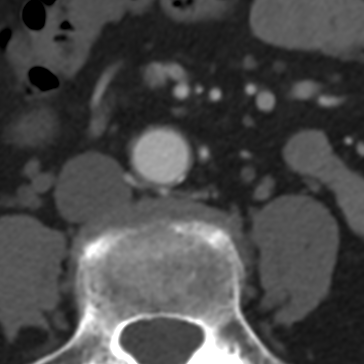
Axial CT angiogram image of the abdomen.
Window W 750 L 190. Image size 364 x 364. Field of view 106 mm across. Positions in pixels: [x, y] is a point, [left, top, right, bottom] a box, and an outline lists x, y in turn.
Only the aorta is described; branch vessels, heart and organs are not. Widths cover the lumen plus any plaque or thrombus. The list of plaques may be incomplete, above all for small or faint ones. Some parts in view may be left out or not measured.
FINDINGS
Abdominal aorta outline [149, 131, 170, 131, 185, 143, 187, 164, 172, 181, 152, 181, 133, 162, 133, 147]: not aneurysmal, dissected or narrowed, measuring 16 by 15 mm.
Conclusion:
No aneurysm, dissection or stenosis here.